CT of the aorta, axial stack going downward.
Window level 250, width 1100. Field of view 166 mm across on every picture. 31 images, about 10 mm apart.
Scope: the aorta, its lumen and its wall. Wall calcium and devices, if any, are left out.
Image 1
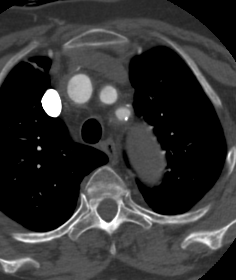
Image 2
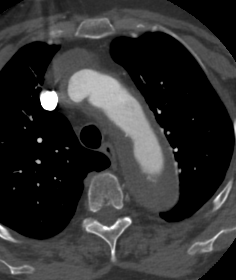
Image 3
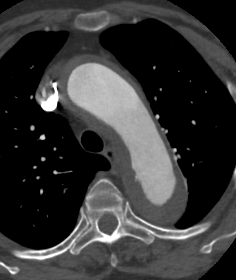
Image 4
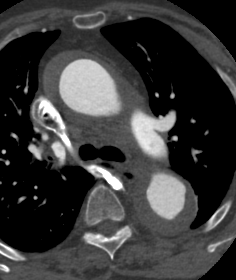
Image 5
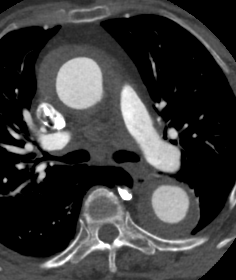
Images 1-5 pass through the ascending aorta, aortic arch and descending thoracic aorta.
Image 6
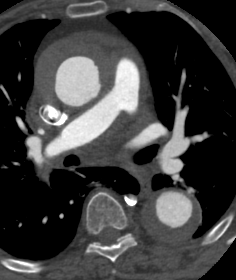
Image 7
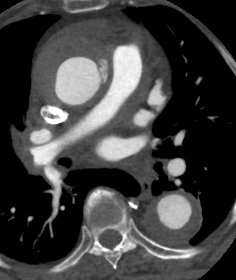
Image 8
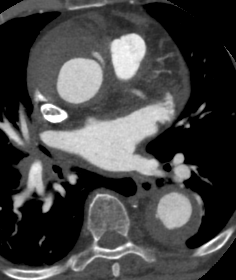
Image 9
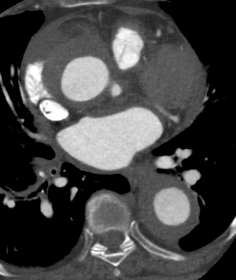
Images 6 to 9: ascending aorta and descending thoracic aorta.
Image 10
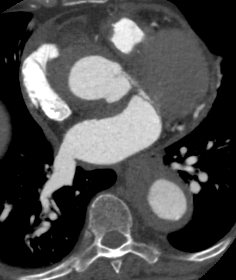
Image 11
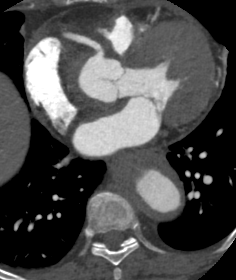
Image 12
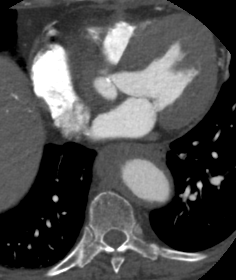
Images 10 to 12: proximal ascending aorta and descending thoracic aorta.
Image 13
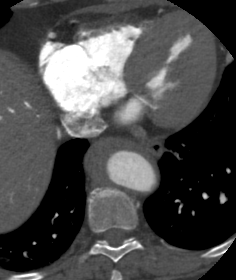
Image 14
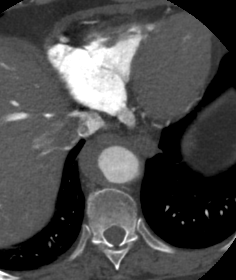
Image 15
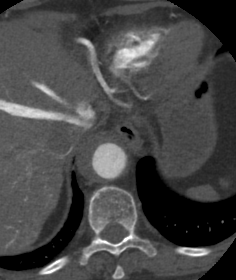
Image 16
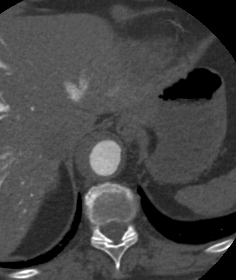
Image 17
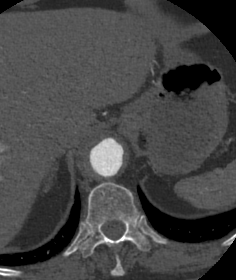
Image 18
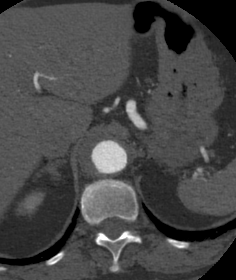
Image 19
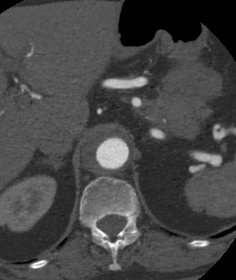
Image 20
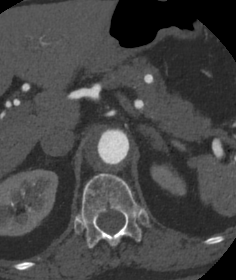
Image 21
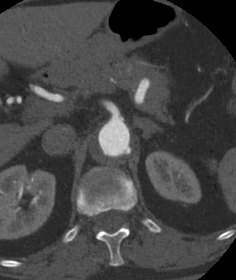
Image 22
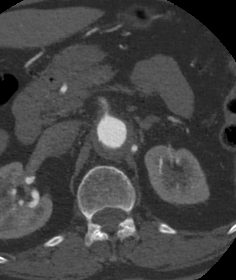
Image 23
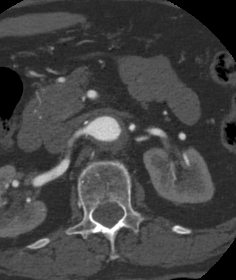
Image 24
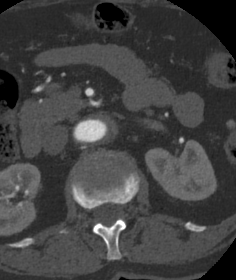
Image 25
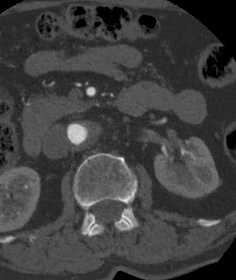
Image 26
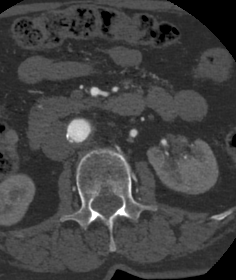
Images 22 to 26: abdominal aorta.
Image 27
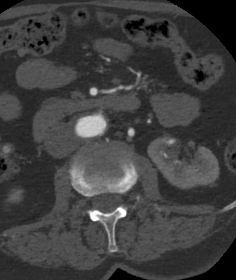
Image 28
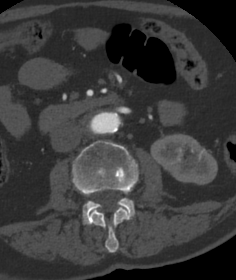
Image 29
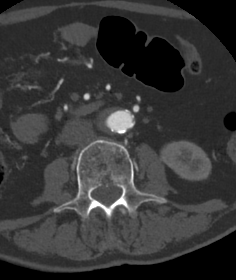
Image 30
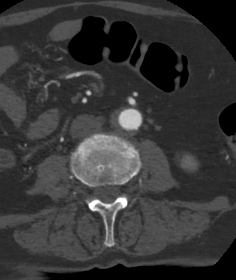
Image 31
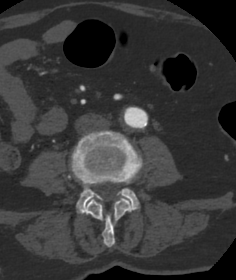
Images 27-31 pass through the abdominal aorta and aortic bifurcation.
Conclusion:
This is an arterial-phase CT angiogram. Taken as a whole, the scan shows an untreated aortic dissection.